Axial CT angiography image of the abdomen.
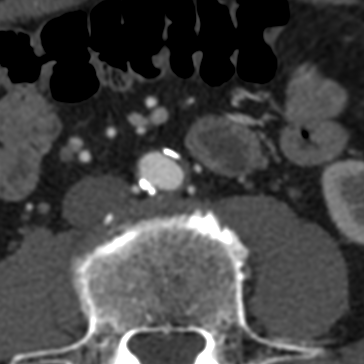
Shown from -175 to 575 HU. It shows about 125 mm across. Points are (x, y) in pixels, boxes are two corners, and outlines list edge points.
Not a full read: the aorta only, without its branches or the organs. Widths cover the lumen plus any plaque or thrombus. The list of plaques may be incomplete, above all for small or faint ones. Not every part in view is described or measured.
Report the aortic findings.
[{"segment": "abdominal aorta", "location": "(139, 150)-(186, 196)", "finding": "no aneurysm, dissection or stenosis", "size": "measuring 18 by 15 mm", "lumen": "(161, 170), about 340 HU", "calcified plaque": "(144, 184), on the right posterior side; (168, 152), on the left anterior side"}]